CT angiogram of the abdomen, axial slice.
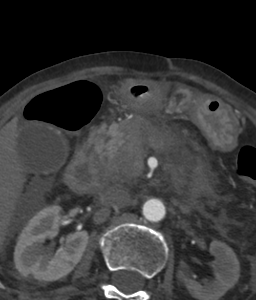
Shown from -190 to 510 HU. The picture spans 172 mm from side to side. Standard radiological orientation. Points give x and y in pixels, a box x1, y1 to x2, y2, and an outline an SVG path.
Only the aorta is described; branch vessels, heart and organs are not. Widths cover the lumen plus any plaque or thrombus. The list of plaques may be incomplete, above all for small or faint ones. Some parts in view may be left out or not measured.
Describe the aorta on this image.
Abdominal aorta outline M149 200L159 201L164 208L163 215L157 220H150L144 214V205Z: single lumen, without aneurysm or stenosis, about 14 mm across.